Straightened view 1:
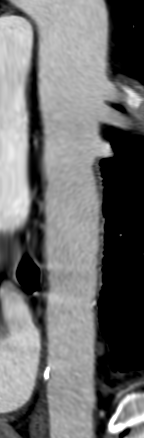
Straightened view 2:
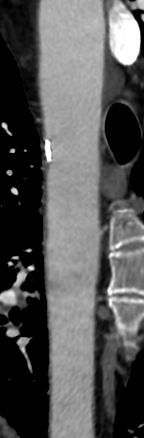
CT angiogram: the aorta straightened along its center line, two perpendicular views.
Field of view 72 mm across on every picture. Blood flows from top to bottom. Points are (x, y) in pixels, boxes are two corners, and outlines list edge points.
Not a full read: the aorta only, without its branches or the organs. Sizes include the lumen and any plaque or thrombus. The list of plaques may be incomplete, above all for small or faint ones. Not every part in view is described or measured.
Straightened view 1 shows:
Aorta from the ascending part to the descending thoracic part (26, 0)-(112, 437): not aneurysmal, dissected or narrowed, up to about 34 mm wide on this picture. Non-calcified wall material: outline (95, 159) (98, 162) (96, 169) (99, 192) (96, 191) (91, 168), near 50 HU. Calcified plaque: (48, 373).
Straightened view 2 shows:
Aorta from the ascending part to the descending thoracic part (39, 0)-(104, 437): single lumen, without aneurysm or stenosis, greatest width here about 32 mm. Calcified plaque: (48, 152).
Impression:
No aneurysm, dissection or stenosis here. Atherosclerosis, with calcified and non-calcified wall material.